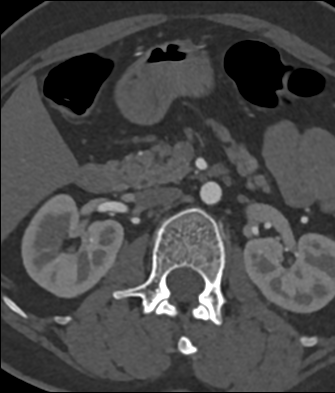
CT angiography of the abdomen, axial slice.
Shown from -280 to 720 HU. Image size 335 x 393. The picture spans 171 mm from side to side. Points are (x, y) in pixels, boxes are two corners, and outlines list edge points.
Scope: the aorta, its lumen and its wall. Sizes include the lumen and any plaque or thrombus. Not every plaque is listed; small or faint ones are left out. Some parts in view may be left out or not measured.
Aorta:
Abdominal aorta (202, 183)-(219, 202): no aneurysm, dissection or stenosis, 11 x 9 mm.
Summary:
No aneurysm, dissection or stenosis here.